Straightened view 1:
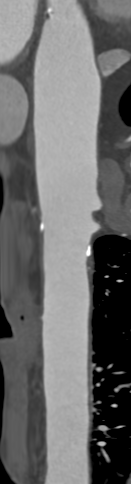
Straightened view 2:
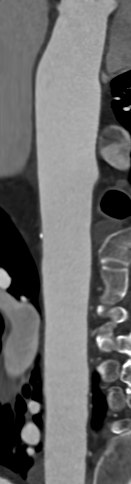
Straightened (curved planar) CT angiogram reformats of the aorta in two planes at right angles.
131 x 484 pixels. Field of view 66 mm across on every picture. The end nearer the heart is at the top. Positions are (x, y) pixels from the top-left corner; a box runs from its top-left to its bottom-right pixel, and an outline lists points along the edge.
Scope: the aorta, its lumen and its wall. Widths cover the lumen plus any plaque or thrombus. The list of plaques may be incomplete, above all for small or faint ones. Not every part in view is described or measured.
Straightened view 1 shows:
Aorta from the ascending part to the descending thoracic part outline (50, 0) (75, 0) (86, 22) (100, 84) (94, 186) (98, 200) (91, 213) (97, 225) (88, 241) (93, 260) (86, 273) (87, 483) (45, 483) (49, 470) (43, 346) (45, 245) (39, 226) (42, 209) (36, 173) (34, 86) (36, 56) (51, 16) (47, 11): no aneurysm, dissection or stenosis, up to about 32 mm wide on this picture. Non-calcified plaque or thrombus: (89, 262). Calcified plaque: (42, 226); (88, 252).
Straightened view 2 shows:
Aorta from the ascending part to the descending thoracic part outline (62, 0) (68, 0) (78, 35) (87, 52) (99, 64) (99, 109) (94, 140) (97, 175) (90, 192) (88, 228) (90, 272) (85, 317) (87, 389) (83, 483) (46, 483) (45, 474) (46, 307) (44, 255) (40, 240) (43, 224) (38, 177) (36, 81) (38, 66) (62, 11): single lumen, without aneurysm or stenosis, greatest width here about 32 mm. Calcified plaque: (41, 235).
Summary:
No aneurysm, dissection or stenosis here. Atherosclerosis, with calcified plaque and non-calcified plaque or thrombus.